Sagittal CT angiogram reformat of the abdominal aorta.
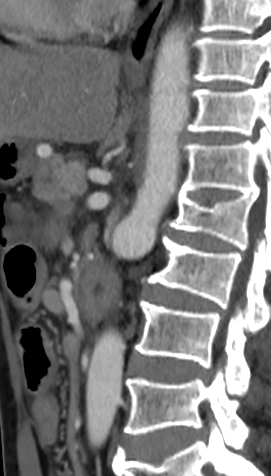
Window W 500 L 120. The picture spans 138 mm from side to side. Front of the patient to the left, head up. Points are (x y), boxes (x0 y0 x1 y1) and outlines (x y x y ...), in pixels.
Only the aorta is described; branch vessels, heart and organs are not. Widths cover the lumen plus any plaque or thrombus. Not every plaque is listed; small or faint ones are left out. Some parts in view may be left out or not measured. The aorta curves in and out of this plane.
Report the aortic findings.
Aorta from the diaphragm to the abdominal part: outline (172 29 180 29 185 36 189 80 185 87 187 116 177 136 177 174 169 185 172 193 159 216 150 249 143 255 123 257 113 248 114 229 132 211 138 190 143 186 157 56 166 34)
- finding: single lumen, without aneurysm or stenosis
- size: cut off-center by this plane
Abdominal aorta: (86 334 124 443)
- finding: not aneurysmal, dissected or narrowed
- size: greatest width here about 17 mm